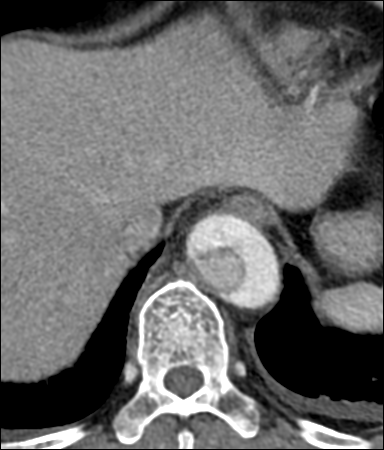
Axial CT angiography image of the chest.
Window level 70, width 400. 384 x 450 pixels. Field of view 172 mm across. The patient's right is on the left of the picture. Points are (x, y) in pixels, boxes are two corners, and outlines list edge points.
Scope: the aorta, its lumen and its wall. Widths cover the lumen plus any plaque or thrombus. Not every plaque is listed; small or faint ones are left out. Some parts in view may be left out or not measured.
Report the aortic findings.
Descending thoracic aorta outline (211, 215) (233, 215) (245, 219) (272, 248) (278, 266) (278, 285) (273, 296) (261, 305) (240, 306) (226, 300) (189, 260) (189, 234) (199, 221): dissection, about 33 mm wide, cut at a slant. True lumen: outline (213, 252) (221, 258) (229, 253) (240, 261) (239, 284) (224, 289) (204, 279) (197, 261) (207, 261), on the right posterior side. False lumen: (256, 258), near 200 HU.